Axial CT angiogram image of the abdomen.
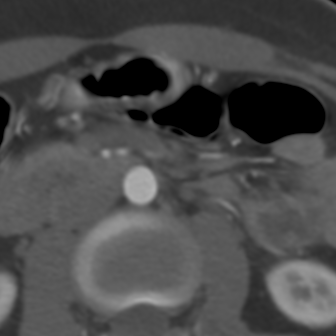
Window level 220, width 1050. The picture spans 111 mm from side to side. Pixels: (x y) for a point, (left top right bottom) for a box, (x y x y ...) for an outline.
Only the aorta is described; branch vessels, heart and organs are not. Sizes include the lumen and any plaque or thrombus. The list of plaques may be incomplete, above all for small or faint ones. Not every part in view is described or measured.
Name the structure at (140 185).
Lumen of the abdominal aorta.
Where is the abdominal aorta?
Outline (136 167 148 169 155 178 155 195 146 202 133 202 125 194 125 178).
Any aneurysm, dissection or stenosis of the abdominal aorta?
Normal.
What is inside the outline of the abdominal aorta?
Lumen: near 380 HU.
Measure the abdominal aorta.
Measuring 12 by 10 mm.